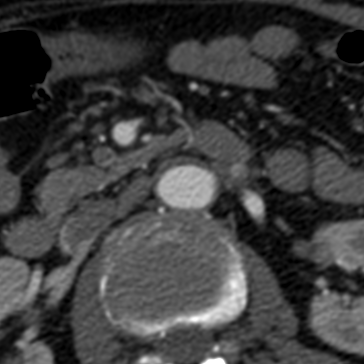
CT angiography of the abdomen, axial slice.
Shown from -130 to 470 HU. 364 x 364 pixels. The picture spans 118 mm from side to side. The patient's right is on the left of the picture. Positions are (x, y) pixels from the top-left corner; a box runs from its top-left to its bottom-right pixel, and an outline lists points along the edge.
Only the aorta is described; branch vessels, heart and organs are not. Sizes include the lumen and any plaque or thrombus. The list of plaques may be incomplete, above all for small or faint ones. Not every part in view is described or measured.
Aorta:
Abdominal aorta (159, 166)-(214, 207): single lumen, without aneurysm or stenosis, short axis about 14 mm (oblique cut).
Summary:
No aneurysm, dissection or stenosis here.